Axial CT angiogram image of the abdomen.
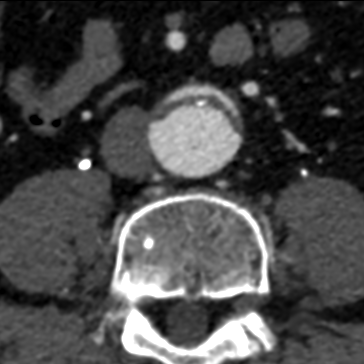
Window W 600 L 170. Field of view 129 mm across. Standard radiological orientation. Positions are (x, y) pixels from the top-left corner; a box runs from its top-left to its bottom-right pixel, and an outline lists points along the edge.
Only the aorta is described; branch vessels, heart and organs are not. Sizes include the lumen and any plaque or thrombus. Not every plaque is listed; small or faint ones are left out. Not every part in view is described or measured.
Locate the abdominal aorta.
(150, 87)-(238, 175).
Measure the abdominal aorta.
Diameter about 31 mm.
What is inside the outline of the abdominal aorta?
True lumen: (197, 91), on the anterior side; (199, 105), on the anterior side. False lumen: outline (209, 108) (221, 112) (238, 135) (236, 150) (209, 173) (185, 175) (169, 169) (150, 144) (150, 127) (175, 110) (192, 117) (195, 110) (201, 112), about 300 HU.
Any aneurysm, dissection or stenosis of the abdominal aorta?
Dissection.